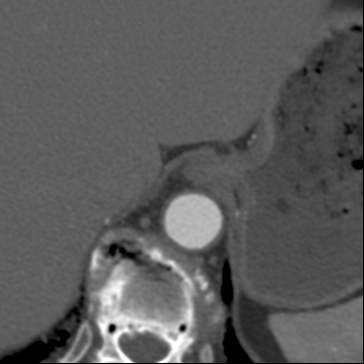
CT angiography of the aorta, axial slice.
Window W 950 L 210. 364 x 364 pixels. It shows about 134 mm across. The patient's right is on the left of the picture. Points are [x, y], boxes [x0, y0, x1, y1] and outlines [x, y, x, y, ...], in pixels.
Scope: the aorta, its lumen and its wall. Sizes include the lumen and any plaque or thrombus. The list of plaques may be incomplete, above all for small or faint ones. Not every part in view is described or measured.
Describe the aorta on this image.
[{"segment": "aorta", "location": "outline [187, 191, 210, 195, 225, 215, 225, 230, 220, 241, 201, 254, 186, 254, 177, 250, 162, 230, 166, 206, 177, 195]", "finding": "not aneurysmal, dissected or narrowed", "size": "measuring 24 by 23 mm"}]